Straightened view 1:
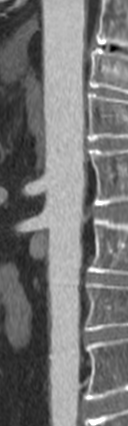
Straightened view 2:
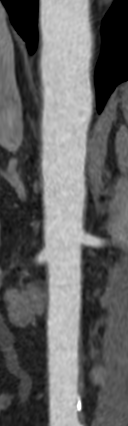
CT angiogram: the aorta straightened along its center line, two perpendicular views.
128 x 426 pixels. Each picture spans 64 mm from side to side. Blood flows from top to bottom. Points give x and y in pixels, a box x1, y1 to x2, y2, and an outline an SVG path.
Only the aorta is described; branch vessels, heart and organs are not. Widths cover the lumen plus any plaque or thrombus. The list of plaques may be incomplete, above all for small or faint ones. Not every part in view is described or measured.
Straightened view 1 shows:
Aorta from the descending thoracic part to the abdominal part x1=43 y1=0 x2=84 y2=425: not aneurysmal, dissected or narrowed, up to about 19 mm wide on this picture.
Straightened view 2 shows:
Aorta from the descending thoracic part to the abdominal part x1=41 y1=0 x2=90 y2=425: single lumen, without aneurysm or stenosis, greatest width here about 24 mm. Wall calcification: (x=79, y=406).
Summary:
No aneurysm, dissection or stenosis here. Atherosclerosis, with calcified plaque.